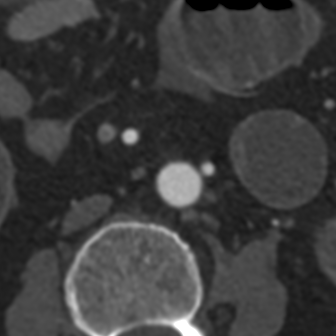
CT angiography of the abdomen, axial slice.
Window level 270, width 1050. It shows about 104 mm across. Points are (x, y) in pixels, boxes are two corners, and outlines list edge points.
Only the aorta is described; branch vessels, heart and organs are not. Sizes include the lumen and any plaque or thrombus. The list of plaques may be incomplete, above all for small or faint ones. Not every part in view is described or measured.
Findings:
Abdominal aorta (158, 163)-(201, 205): normal, about 14 mm across. Contrast-filled lumen: about 460 HU.
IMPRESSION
Normal aorta here.